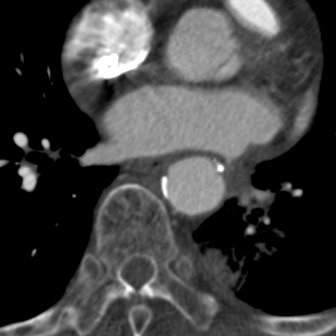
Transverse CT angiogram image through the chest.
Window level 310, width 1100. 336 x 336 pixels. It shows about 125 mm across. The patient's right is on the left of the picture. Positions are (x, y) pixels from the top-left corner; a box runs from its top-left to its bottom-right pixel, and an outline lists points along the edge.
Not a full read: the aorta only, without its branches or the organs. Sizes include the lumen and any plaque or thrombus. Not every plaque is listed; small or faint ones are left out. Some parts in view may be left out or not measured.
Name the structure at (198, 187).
Lumen of the descending aorta.
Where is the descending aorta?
(160, 151)-(229, 217).
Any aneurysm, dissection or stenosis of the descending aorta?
No aneurysm, dissection or stenosis.
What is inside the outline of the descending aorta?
Lumen: (198, 187). Non-calcified wall material: (192, 154), on the anterior side, about 100 HU. Wall calcification: (164, 181), on the right side; (220, 168), along the left anterior wall.
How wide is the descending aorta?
About 25 mm across.